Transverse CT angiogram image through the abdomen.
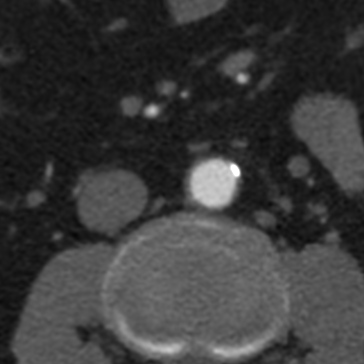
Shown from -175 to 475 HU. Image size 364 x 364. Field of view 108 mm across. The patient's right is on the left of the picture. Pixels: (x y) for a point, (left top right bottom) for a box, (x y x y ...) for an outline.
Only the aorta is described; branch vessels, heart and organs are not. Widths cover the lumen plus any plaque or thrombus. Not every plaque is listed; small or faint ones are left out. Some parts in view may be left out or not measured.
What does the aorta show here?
Abdominal aorta: outline (204 156 223 156 239 170 239 191 223 207 204 207 188 191 188 172)
- finding: not aneurysmal, dissected or narrowed
- size: 16 x 15 mm
- contrast-filled lumen: outline (214 158 225 163 235 180 234 191 224 205 207 207 192 197 190 177 198 165)
- calcified plaque: (235 170), along the left anterior wall